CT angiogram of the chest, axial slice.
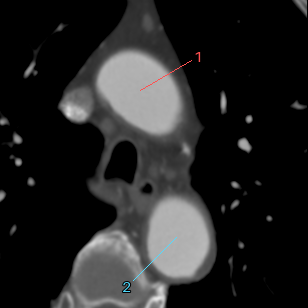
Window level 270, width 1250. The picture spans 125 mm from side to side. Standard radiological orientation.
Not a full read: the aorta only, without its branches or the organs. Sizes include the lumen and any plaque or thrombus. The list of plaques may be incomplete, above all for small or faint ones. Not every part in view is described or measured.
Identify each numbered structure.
1. Patent lumen of the ascending aorta.
2. Patent lumen of the descending thoracic aorta.
No aneurysm, dissection or stenosis here. Atherosclerosis, with non-calcified plaque or thrombus.